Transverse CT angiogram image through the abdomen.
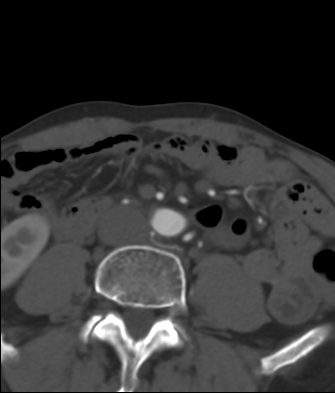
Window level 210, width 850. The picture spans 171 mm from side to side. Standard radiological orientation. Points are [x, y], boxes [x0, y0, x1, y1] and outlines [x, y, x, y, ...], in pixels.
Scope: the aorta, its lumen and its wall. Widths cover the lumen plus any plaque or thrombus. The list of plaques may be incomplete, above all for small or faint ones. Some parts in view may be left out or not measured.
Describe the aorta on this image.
Abdominal aorta outline [161, 210, 174, 212, 184, 220, 184, 225, 175, 233, 156, 231, 153, 228, 153, 219]: single lumen, without aneurysm or stenosis, about 12 mm wide, cut at a slant. Lumen: about 350 HU.